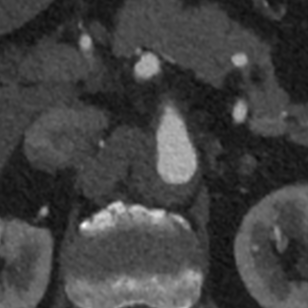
CT angiogram of the abdomen, axial slice.
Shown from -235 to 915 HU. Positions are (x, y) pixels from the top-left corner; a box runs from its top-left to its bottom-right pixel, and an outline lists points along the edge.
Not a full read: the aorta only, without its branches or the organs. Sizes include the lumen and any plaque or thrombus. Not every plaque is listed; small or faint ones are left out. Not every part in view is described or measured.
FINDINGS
Abdominal aorta (139, 130)-(197, 201): dissection, with two lumens. True lumen: (176, 158), on the left anterior side, about 510 HU. False lumen: outline (151, 153) (156, 155) (156, 171) (167, 184) (192, 183) (192, 187) (176, 201) (158, 201) (144, 189) (139, 173), on the right posterior side, near 60 HU.
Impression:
Dissection of the abdominal aorta.